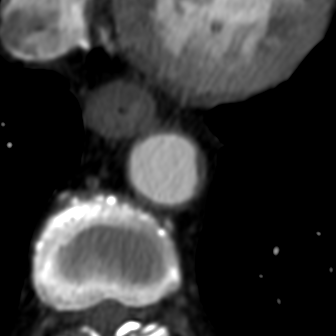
Axial CT angiogram image of the chest.
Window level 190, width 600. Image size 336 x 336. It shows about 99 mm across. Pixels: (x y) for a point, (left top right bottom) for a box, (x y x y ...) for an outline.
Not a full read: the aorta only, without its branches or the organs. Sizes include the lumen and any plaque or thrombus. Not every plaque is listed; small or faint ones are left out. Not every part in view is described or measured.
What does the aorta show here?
Descending thoracic aorta outline (156 128 182 130 200 148 203 180 189 206 155 209 145 204 124 179 124 156 129 144): no aneurysm, dissection or stenosis, about 24 mm across. Lumen: near 280 HU.